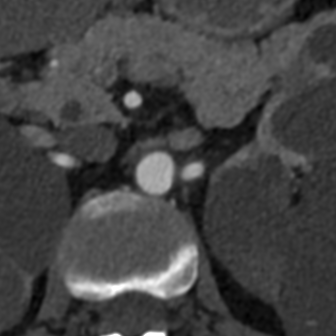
CT angiogram of the abdomen, axial slice.
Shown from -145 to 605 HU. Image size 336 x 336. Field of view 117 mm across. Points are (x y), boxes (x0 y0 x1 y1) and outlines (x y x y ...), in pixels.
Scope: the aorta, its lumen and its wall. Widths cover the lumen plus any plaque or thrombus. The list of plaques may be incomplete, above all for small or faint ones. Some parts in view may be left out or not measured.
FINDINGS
Abdominal aorta (136 152 172 194): no aneurysm, dissection or stenosis, measuring 15 by 13 mm. Contrast-filled lumen: about 340 HU.
Conclusion:
No aneurysm, dissection or stenosis here.